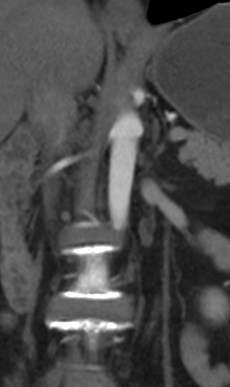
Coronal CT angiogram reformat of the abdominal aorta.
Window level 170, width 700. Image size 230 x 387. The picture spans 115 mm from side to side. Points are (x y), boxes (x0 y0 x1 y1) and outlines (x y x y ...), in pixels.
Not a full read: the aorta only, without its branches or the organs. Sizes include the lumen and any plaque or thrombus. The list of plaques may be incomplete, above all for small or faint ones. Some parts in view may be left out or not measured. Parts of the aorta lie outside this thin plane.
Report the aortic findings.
Abdominal aorta: outline (127 114 134 115 140 131 130 140 134 153 127 203 122 220 120 223 115 223 111 201 111 177 116 138 112 130)
- finding: unremarkable
- size: only partly in this plane